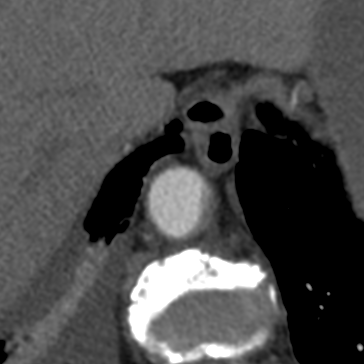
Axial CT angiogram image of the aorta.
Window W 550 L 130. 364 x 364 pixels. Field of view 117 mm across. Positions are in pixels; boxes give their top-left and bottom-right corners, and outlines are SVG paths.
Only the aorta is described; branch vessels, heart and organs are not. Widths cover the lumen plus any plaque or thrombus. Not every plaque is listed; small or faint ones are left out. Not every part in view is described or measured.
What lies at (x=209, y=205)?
Non-calcified wall material in the aorta.
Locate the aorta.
Outline M167 171H197L216 192L218 215L201 232L174 236L157 223L151 211V189Z.
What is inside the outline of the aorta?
Contrast-filled lumen: outline M167 171H189L202 182L198 218L187 232L178 236L168 234L151 211V189Z. Non-calcified wall material: outline M204 183L218 196V215L207 228L191 234L190 229L201 212Z, along the left wall, about 60 HU.
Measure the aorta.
23 x 21 mm.
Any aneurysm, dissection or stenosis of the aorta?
Not aneurysmal, dissected or narrowed.